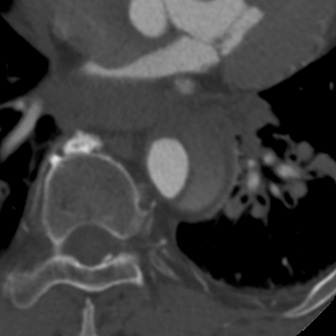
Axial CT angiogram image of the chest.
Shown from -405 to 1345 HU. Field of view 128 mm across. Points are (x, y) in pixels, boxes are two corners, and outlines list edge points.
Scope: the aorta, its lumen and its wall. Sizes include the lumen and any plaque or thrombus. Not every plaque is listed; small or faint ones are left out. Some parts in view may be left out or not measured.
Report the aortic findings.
Descending thoracic aorta outline (173, 113) (196, 113) (210, 118) (223, 129) (228, 141) (230, 179) (219, 200) (207, 209) (193, 209) (177, 198) (164, 196) (150, 179) (146, 168) (146, 135) (159, 118): dissection, with two lumens, about 32 mm wide, cut at a slant. True lumen: outline (159, 138) (176, 139) (188, 154) (188, 177) (174, 198) (164, 196) (157, 189) (146, 168) (148, 149) (152, 141), on the right side, near 670 HU. False lumen: (208, 155), about 90 HU.